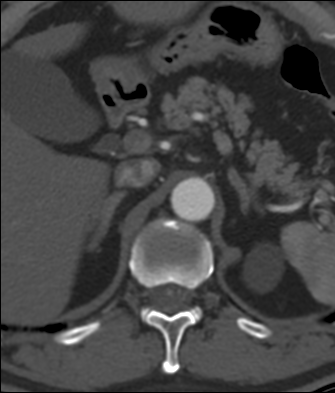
Axial CT angiogram image of the aorta.
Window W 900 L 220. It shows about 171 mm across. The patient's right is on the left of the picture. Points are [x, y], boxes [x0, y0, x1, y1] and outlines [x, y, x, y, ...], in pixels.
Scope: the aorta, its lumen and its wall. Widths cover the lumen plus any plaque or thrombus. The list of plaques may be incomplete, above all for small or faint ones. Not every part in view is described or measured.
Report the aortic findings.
Aorta [173, 179, 213, 218]: no aneurysm, dissection or stenosis, measuring 21 by 20 mm.